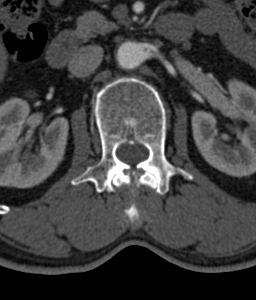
CT angiography of the abdomen, axial slice.
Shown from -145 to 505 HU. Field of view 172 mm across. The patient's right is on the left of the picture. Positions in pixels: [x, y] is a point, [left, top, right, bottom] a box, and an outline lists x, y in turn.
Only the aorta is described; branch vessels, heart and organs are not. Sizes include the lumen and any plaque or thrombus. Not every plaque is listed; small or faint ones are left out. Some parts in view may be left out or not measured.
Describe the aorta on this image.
Abdominal aorta: [114, 40, 147, 70]
- finding: not aneurysmal, dissected or narrowed
- size: 23 x 20 mm
- lumen: outline [126, 42, 134, 42, 136, 44, 142, 43, 145, 46, 143, 49, 146, 52, 145, 58, 132, 68, 123, 67, 119, 63, 117, 57, 119, 48]